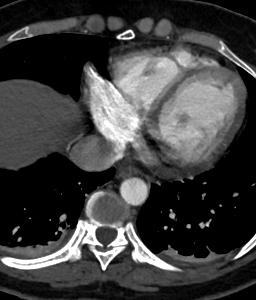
Axial CT angiography image of the chest.
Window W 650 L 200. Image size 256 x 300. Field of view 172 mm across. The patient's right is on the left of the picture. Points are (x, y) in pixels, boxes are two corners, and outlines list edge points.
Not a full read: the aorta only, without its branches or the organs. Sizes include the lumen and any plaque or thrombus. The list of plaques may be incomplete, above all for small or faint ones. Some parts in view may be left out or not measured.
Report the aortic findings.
Descending aorta: (120, 178)-(147, 205)
- finding: single lumen, without aneurysm or stenosis
- size: 19 x 18 mm